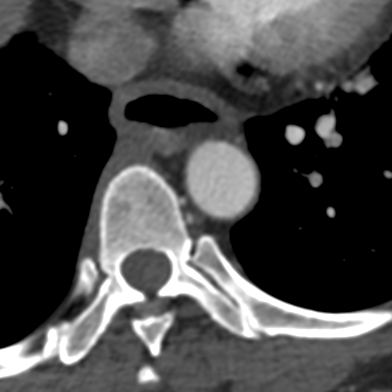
Transverse CT angiogram image through the chest.
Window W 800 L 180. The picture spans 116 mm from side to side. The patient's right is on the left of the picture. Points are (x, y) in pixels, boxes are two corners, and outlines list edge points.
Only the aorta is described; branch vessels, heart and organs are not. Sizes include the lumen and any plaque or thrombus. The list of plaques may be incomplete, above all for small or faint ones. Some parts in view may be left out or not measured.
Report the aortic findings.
[{"segment": "descending aorta", "location": "(189, 143)-(254, 216)", "finding": "normal", "size": "diameter about 21 mm", "lumen": "about 330 HU"}]